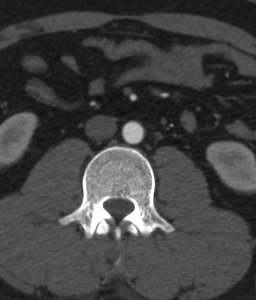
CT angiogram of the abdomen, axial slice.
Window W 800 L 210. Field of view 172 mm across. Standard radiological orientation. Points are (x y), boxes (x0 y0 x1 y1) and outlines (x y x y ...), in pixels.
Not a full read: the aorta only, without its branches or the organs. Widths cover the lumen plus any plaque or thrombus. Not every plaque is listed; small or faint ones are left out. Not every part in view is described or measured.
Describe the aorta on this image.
Abdominal aorta: (123 122 142 142)
- finding: no aneurysm, dissection or stenosis
- size: about 14 mm across